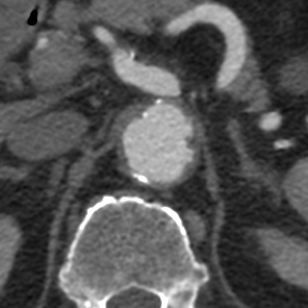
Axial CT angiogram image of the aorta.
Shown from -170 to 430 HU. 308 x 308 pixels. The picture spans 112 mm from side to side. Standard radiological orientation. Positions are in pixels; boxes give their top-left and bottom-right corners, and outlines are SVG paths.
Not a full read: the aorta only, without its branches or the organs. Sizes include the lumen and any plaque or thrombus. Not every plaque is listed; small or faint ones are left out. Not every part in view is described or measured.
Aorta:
Aorta x1=116 y1=103 x2=198 y2=183: mildly dilated, about 29 mm across. Non-calcified wall material: outline M119 140L123 142L128 160L129 169L126 171L118 160L116 144Z, on the right side; (x=187, y=168), on the left posterior side; (x=192, y=142), on the left side. Calcified plaque: (x=142, y=178), along the right posterior wall.
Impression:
Mild dilatation of the aorta. Calcified and non-calcified wall material.